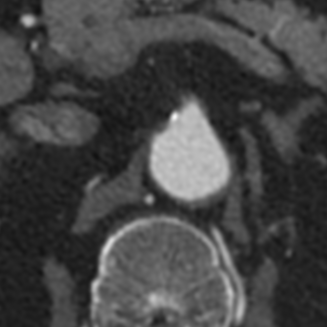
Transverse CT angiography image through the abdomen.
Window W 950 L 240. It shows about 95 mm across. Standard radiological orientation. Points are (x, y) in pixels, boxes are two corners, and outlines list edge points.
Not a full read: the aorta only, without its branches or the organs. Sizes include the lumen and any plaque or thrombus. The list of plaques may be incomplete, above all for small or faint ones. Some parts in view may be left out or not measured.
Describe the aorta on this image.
Abdominal aorta (151, 110)-(226, 197): single lumen, without aneurysm or stenosis, measuring 25 by 21 mm. Patent lumen: about 460 HU.